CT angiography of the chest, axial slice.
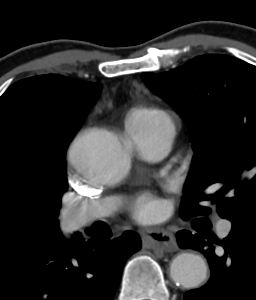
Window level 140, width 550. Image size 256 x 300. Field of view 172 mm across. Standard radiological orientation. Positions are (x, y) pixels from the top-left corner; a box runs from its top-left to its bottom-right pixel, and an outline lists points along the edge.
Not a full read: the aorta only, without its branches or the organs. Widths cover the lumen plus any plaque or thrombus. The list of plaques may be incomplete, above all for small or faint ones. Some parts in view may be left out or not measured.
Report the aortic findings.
Proximal ascending aorta outline (91, 130) (104, 130) (109, 132) (117, 138) (124, 149) (127, 157) (127, 164) (125, 174) (118, 181) (98, 184) (87, 178) (72, 163) (70, 159) (70, 150) (74, 141) (79, 136): borderline calibre; not dissected or narrowed, diameter about 37 mm.
Descending aorta outline (181, 249) (199, 251) (208, 260) (208, 275) (206, 280) (191, 292) (179, 291) (168, 279) (167, 264) (173, 254): no aneurysm, dissection or stenosis, about 29 mm across. Patent lumen: outline (182, 254) (198, 256) (204, 263) (205, 277) (196, 285) (184, 286) (174, 281) (171, 275) (171, 265) (173, 261), about 220 HU. Non-calcified wall material: (182, 289), on the posterior side; (190, 251), on the anterior side. Wall calcification: (177, 284), along the right posterior wall.